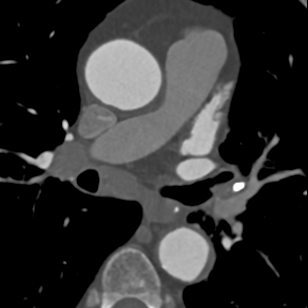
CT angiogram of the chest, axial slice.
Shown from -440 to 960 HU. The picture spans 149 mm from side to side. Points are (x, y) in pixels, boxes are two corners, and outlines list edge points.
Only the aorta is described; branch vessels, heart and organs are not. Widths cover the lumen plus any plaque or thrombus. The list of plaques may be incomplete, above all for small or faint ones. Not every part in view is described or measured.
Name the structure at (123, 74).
Patent lumen of the ascending aorta.
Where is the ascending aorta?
(86, 39)-(160, 109).
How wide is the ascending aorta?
About 32 mm wide, cut at a slant.
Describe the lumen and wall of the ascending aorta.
Patent lumen: near 560 HU.
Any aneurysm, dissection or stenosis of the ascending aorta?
No dissection or stenosis seen; the true width is hard to judge on this cut.
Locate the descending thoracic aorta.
(159, 228)-(213, 280).
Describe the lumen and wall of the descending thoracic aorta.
Patent lumen: near 530 HU. Non-calcified plaque or thrombus: outline (209, 248) (213, 250) (213, 262) (210, 270) (203, 277) (198, 278) (197, 275) (207, 260), on the left posterior side, about 60 HU. Calcified plaque: (165, 266), on the right posterior side.
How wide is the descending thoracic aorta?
About 26 mm across.
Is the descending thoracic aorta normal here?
Not aneurysmal, dissected or narrowed.